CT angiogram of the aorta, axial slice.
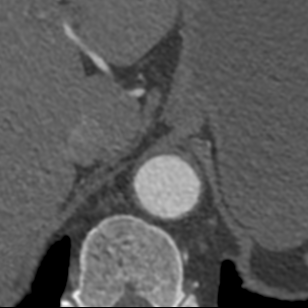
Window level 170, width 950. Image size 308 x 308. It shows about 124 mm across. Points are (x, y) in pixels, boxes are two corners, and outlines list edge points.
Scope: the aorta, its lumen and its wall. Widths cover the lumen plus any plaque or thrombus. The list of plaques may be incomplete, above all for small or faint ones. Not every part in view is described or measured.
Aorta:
Aorta outline (158, 146) (171, 146) (185, 151) (195, 160) (200, 170) (197, 200) (189, 210) (175, 217) (161, 217) (150, 212) (141, 203) (133, 184) (136, 163) (145, 153): no aneurysm, dissection or stenosis, diameter about 28 mm. Patent lumen: near 350 HU. Non-calcified wall material: (163, 150), along the anterior wall, near 50 HU.
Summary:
No aneurysm, dissection or stenosis here. Atherosclerosis, with non-calcified plaque or thrombus.